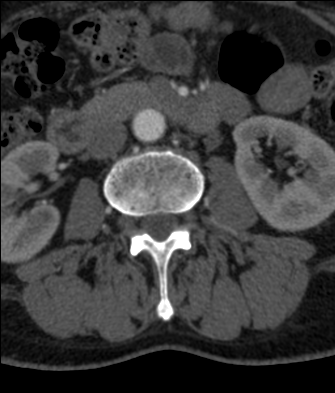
Transverse CT angiogram image through the abdomen.
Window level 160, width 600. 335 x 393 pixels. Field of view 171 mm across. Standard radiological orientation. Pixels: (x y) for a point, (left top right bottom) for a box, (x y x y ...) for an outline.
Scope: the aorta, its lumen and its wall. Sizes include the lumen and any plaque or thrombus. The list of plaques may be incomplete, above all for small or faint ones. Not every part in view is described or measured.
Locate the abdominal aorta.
(135 110 163 139).
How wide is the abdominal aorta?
Diameter about 15 mm.
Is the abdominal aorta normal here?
No aneurysm, dissection or stenosis.
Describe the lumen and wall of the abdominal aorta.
Patent lumen: about 240 HU.